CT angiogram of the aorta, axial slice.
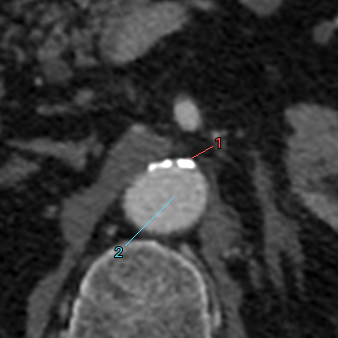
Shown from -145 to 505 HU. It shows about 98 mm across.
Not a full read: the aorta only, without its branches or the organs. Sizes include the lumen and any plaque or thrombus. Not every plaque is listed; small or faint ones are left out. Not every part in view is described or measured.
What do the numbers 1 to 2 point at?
1. Calcified plaque in the aorta.
2. Lumen of the aorta.
No aneurysm, dissection or stenosis here. Atherosclerosis, with calcified plaque.